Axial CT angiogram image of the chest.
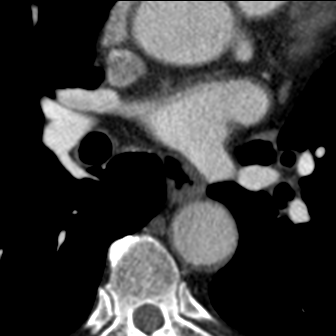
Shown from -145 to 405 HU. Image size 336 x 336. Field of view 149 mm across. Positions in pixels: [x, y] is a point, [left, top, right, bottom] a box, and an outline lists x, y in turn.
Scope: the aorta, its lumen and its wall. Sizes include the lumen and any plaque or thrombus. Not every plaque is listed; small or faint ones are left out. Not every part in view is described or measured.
Findings:
Proximal ascending aorta [133, 1, 237, 64]: single lumen, without dissection or stenosis; this cut does not show the true width, partly outside the picture. Lumen: near 210 HU.
Descending aorta [173, 204, 234, 263]: no aneurysm, dissection or stenosis, about 28 mm across. Lumen: about 190 HU.
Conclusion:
No dissection or stenosis here.